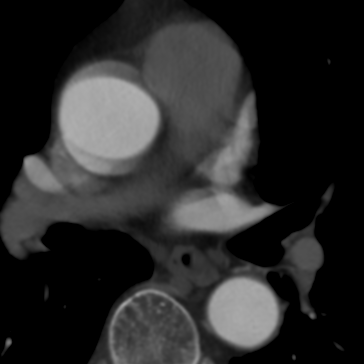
CT angiogram of the chest, axial slice.
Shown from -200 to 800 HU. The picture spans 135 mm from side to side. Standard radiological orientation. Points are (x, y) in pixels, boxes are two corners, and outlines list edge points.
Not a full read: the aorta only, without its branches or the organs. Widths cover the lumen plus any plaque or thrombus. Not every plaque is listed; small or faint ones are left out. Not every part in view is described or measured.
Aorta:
Ascending aorta (58, 70)-(158, 172): borderline calibre; not dissected or narrowed, diameter about 37 mm.
Descending aorta (208, 277)-(277, 347): normal, measuring 27 by 25 mm. Lumen: about 440 HU.
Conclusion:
Borderline calibre of the ascending aorta.